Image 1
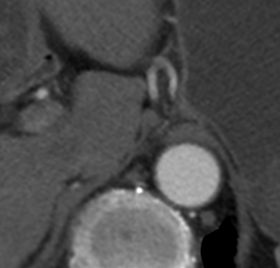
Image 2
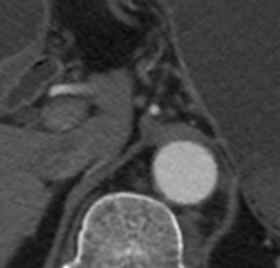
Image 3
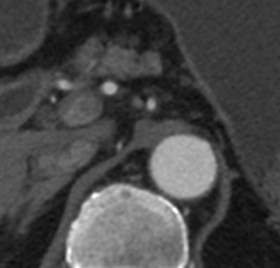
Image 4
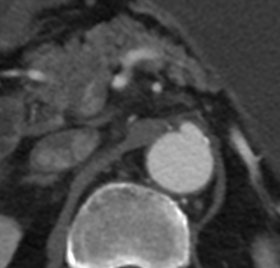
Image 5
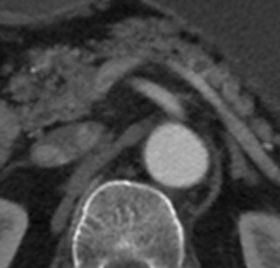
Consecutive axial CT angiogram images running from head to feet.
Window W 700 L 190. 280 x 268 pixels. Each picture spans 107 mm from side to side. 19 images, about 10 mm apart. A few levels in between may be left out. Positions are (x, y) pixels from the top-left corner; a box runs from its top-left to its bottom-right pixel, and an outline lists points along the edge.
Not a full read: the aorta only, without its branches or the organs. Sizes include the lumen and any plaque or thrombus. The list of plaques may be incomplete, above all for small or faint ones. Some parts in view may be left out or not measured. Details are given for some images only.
Image 3. Aorta (151, 133)-(216, 199): no aneurysm, dissection or stenosis, 26 x 25 mm.
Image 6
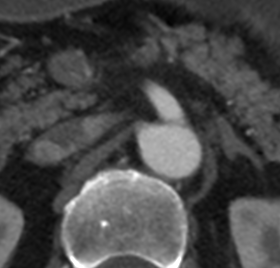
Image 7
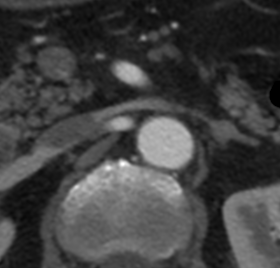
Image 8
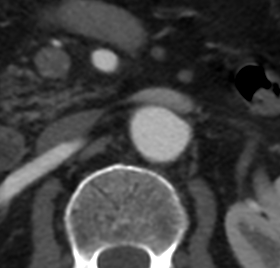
Image 8. Abdominal aorta (129, 107)-(190, 160): no aneurysm, dissection or stenosis, 24 x 20 mm.
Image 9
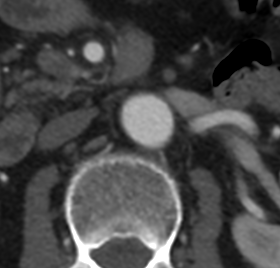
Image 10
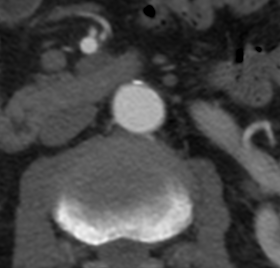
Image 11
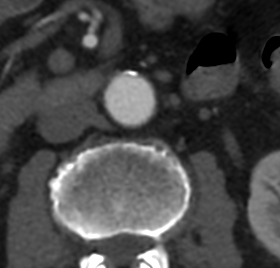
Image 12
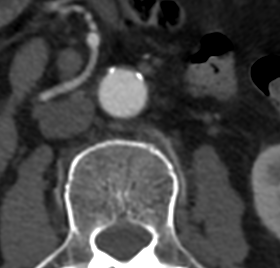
Image 11. Abdominal aorta (105, 72)-(153, 125): not aneurysmal, dissected or narrowed, 22 x 19 mm.
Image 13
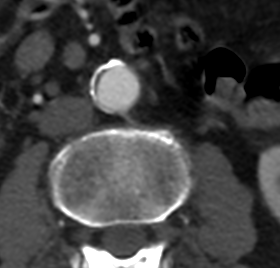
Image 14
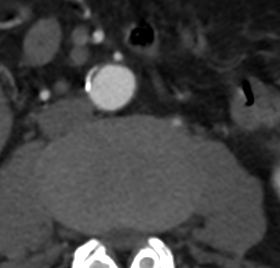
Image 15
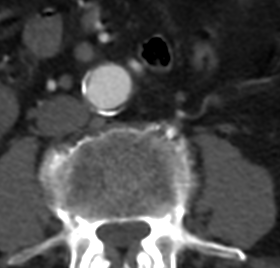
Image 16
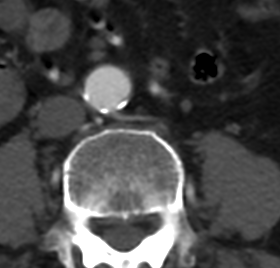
Image 16. Abdominal aorta (84, 65)-(130, 113): not aneurysmal, dissected or narrowed, diameter about 18 mm. Wall calcification: (86, 96), on the right side; (104, 110), along the posterior wall; (122, 104), along the left posterior wall.
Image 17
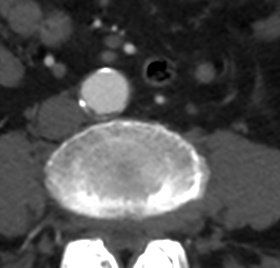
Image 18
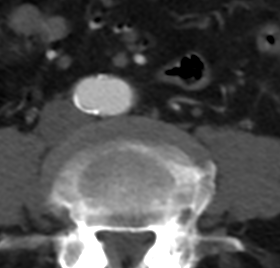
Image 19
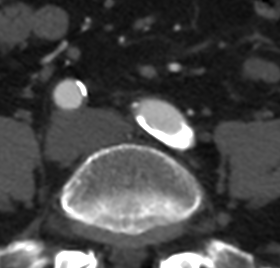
Image 18. Abdominal aorta (72, 73)-(134, 114): not aneurysmal, dissected or narrowed, short axis about 16 mm, close to where it divides. Wall calcification: (95, 111), on the right posterior side.
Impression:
Mild dilatation of the aorta, seen on image 4. No dissection or stenosis on these images. Atherosclerosis, with calcified plaque.